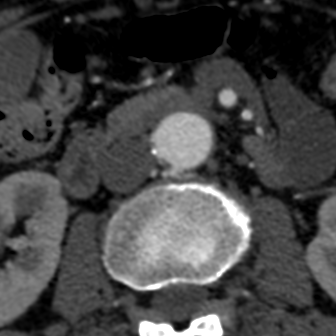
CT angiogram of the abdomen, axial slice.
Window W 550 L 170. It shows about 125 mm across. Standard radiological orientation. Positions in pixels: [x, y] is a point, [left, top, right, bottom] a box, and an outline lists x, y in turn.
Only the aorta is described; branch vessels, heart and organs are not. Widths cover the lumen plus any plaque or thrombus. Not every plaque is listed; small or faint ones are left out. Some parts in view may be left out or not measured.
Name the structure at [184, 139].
Lumen of the abdominal aorta.
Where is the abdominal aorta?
Outline [174, 113, 194, 113, 209, 125, 209, 151, 193, 167, 175, 168, 169, 161, 154, 156, 148, 150, 148, 136, 168, 115].
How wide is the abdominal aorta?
Diameter about 22 mm.
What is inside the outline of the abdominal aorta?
Lumen: about 270 HU.
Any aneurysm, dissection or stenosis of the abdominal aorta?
No aneurysm, dissection or stenosis.